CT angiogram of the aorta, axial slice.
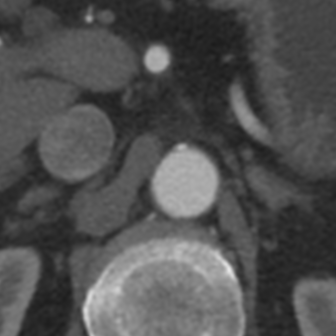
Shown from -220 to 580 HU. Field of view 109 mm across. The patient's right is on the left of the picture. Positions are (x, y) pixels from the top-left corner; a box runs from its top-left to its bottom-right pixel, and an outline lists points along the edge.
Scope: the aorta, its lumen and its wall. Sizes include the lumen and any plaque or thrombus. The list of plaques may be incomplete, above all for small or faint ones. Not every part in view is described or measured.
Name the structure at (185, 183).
Patent lumen of the aorta.
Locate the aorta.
Outline (176, 142) (185, 142) (193, 152) (200, 154) (216, 175) (212, 200) (201, 211) (189, 215) (169, 211) (158, 200) (154, 188) (156, 173).
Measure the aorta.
Measuring 23 by 20 mm.
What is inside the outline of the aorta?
Patent lumen: near 310 HU.
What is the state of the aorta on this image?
Not aneurysmal, dissected or narrowed.